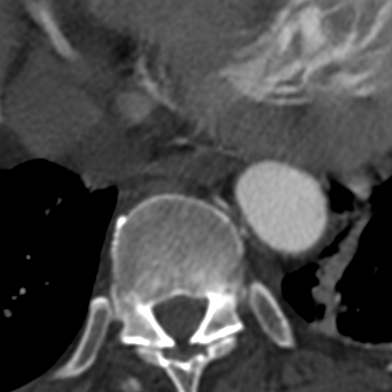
Axial CT angiography image of the aorta.
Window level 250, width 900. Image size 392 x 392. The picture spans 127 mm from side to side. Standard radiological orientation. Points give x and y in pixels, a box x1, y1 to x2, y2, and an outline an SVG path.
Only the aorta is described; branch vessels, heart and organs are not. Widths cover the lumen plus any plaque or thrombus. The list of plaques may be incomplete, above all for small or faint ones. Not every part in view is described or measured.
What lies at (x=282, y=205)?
Contrast-filled lumen of the aorta.
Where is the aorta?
x1=238 y1=165 x2=323 y2=249.
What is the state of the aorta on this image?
No aneurysm, dissection or stenosis.
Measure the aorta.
About 24 mm wide, cut at a slant.
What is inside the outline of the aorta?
Contrast-filled lumen: about 410 HU.